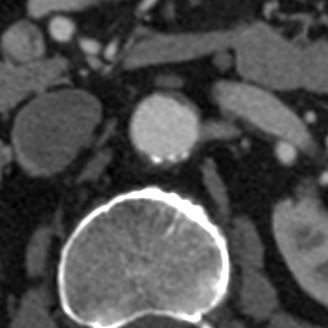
Axial CT angiogram image of the abdomen.
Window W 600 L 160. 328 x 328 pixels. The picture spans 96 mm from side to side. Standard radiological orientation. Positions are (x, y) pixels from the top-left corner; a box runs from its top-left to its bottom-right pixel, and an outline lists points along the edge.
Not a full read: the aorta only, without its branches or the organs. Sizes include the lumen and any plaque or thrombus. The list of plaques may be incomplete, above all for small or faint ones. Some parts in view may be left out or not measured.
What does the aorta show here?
Abdominal aorta: (133, 95)-(197, 174)
- finding: single lumen, without aneurysm or stenosis
- size: about 19 mm wide, cut at a slant
- patent lumen: outline (152, 97) (173, 99) (192, 111) (197, 120) (197, 137) (178, 158) (150, 156) (138, 148) (133, 138) (136, 111), about 260 HU
- non-calcified plaque or thrombus: (181, 100), on the left anterior side
- wall calcification: (156, 159), on the posterior side